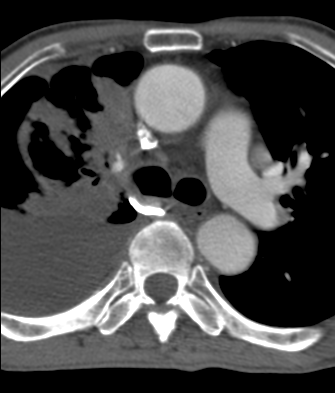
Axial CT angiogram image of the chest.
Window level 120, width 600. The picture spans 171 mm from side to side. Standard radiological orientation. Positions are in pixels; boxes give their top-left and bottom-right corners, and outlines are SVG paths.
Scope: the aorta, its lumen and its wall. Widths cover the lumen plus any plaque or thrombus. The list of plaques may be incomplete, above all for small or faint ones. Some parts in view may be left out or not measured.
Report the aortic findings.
Ascending aorta: outline M164 64L190 69L199 77L205 92L202 112L191 125L180 131H161L149 126L140 119L135 106V89L140 79L151 68Z
- finding: borderline in width, below aneurysm size; no dissection or stenosis
- size: diameter about 36 mm
Descending aorta: outline M220 215L234 217L253 237V256L241 270L235 273H226L212 265L198 248L199 228L208 220Z
- finding: no aneurysm, dissection or stenosis
- size: about 29 mm across